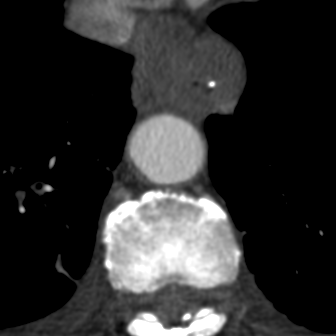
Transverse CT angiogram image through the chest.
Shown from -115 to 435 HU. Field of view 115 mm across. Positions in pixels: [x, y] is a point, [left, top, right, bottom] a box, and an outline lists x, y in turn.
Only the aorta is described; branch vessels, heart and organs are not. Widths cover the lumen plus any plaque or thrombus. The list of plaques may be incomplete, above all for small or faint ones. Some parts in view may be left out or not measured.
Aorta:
Descending aorta [131, 115, 202, 183]: single lumen, without aneurysm or stenosis, 25 x 23 mm.
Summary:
No aneurysm, dissection or stenosis here.